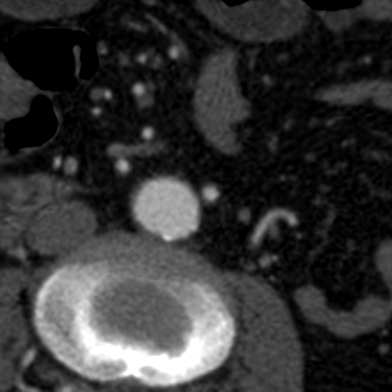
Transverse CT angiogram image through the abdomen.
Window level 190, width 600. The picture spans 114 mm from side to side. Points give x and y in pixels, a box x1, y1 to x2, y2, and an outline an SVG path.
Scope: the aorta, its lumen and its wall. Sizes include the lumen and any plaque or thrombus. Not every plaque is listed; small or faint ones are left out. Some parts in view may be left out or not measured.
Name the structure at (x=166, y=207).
Patent lumen of the abdominal aorta.
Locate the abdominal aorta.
x1=137 y1=181 x2=196 y2=240.
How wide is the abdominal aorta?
Measuring 19 by 16 mm.
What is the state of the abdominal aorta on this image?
No aneurysm, dissection or stenosis.
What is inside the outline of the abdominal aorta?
Patent lumen: about 280 HU.